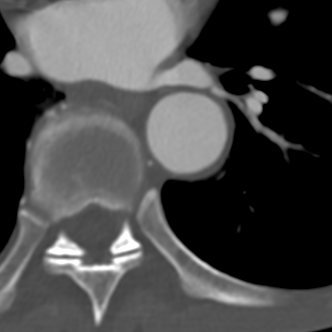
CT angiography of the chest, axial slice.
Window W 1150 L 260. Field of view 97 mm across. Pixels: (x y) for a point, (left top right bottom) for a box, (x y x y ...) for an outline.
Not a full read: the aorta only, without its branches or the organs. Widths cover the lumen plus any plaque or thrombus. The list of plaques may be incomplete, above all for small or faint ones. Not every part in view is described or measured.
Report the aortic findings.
Descending aorta (147 93 225 172): single lumen, without aneurysm or stenosis, diameter about 23 mm.